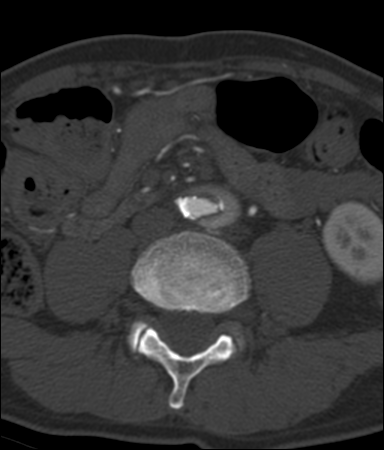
Axial CT angiography image of the abdomen.
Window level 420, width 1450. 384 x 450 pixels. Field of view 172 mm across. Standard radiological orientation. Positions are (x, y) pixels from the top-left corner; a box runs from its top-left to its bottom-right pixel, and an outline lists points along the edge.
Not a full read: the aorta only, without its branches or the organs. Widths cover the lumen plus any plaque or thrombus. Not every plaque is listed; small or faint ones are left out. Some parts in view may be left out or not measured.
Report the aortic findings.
Abdominal aorta (176, 189)-(237, 231): dissection, short axis about 18 mm (oblique cut). True lumen: (206, 208), on the right side, about 610 HU. False lumen: (222, 220), on the left side, near 280 HU. Wall calcification: (186, 214), on the right side.